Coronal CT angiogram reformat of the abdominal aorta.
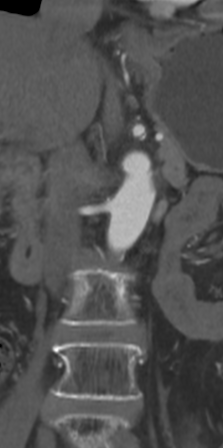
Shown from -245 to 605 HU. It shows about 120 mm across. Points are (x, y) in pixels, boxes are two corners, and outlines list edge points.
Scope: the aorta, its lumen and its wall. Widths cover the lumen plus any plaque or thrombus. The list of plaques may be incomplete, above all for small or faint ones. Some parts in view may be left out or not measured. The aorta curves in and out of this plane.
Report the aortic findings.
Abdominal aorta outline (132, 153) (143, 154) (148, 160) (150, 186) (154, 196) (139, 234) (128, 246) (115, 249) (109, 237) (111, 212) (105, 209) (106, 203) (103, 201) (111, 201) (123, 186) (128, 176) (123, 164): no aneurysm, dissection or stenosis, up to about 20 mm wide on this picture.